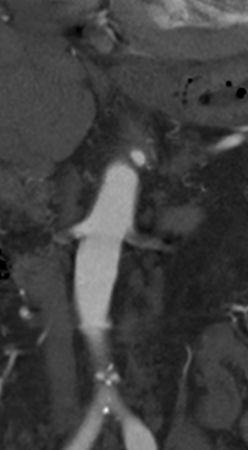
Coronal CT angiogram reformat of the abdominal aorta.
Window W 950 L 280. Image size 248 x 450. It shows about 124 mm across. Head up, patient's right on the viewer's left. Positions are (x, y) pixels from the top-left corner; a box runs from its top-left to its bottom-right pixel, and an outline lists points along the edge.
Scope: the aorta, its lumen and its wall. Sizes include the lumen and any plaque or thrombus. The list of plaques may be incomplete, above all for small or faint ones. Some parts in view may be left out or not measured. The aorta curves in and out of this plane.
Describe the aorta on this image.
Abdominal aorta outline (114, 166) (125, 166) (135, 174) (131, 202) (135, 205) (126, 227) (132, 230) (118, 246) (105, 325) (92, 337) (77, 295) (77, 259) (84, 247) (78, 245) (78, 234): not aneurysmal, dissected or narrowed, up to about 20 mm wide on this picture.
Abdominal aorta outline (99, 372) (114, 373) (115, 382) (112, 388) (116, 398) (131, 416) (139, 420) (118, 420) (116, 417) (85, 420) (97, 403) (101, 389) (104, 388) (104, 381) (97, 375): single lumen, without aneurysm or stenosis, cut off-center by this plane. Calcified plaque: (106, 410); (108, 382).